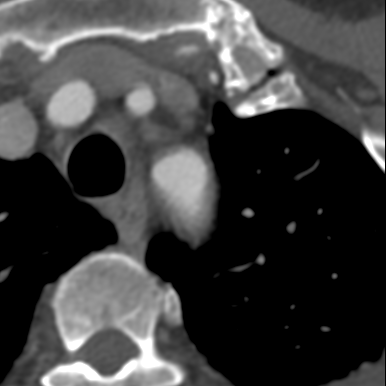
Transverse CT angiogram image through the upper chest.
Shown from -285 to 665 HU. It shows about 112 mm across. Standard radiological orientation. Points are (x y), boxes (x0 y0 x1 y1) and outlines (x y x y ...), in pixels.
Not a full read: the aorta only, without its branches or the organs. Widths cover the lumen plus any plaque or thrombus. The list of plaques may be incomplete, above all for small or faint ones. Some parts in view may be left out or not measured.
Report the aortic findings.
Aortic arch: (154 157 206 216)
- finding: no aneurysm, dissection or stenosis
- size: only partly in this plane